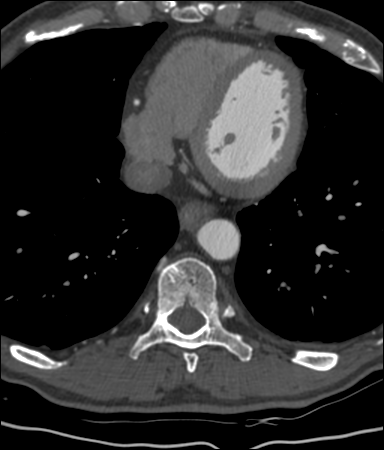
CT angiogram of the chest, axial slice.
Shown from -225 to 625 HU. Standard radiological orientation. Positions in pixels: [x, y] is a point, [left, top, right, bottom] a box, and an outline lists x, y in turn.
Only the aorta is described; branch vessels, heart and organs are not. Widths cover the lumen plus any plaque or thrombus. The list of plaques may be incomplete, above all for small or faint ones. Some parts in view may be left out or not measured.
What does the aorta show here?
Descending thoracic aorta: [198, 221, 237, 258]
- finding: single lumen, without aneurysm or stenosis
- patent lumen: near 350 HU